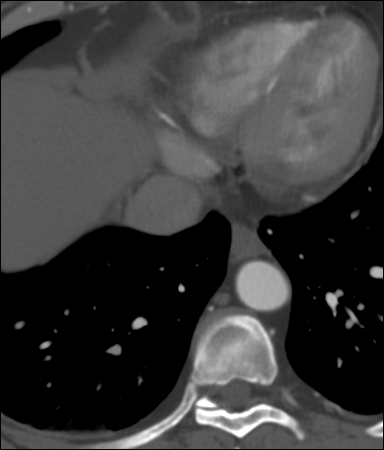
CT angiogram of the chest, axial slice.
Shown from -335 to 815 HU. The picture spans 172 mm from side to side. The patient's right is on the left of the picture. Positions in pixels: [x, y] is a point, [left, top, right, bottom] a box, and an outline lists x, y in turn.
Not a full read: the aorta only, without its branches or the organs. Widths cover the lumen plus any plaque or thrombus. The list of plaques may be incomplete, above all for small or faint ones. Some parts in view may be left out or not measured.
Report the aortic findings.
Descending thoracic aorta outline [252, 261, 268, 263, 281, 273, 287, 284, 287, 297, 280, 306, 272, 309, 255, 309, 240, 299, 237, 275, 245, 264]: unremarkable, measuring 24 by 21 mm.